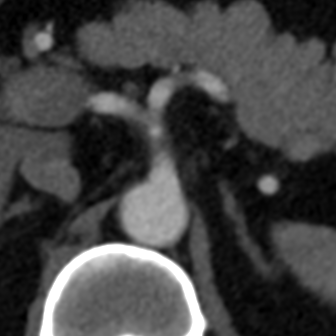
Axial CT angiogram image of the abdomen.
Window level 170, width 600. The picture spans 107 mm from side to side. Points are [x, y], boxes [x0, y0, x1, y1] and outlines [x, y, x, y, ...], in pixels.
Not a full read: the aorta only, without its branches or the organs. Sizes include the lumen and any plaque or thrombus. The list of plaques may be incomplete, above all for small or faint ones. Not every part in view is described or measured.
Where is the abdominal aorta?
[122, 175, 186, 245].
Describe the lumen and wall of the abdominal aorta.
Patent lumen: near 250 HU.
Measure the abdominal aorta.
Diameter about 22 mm.
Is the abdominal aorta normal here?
Single lumen, without aneurysm or stenosis.